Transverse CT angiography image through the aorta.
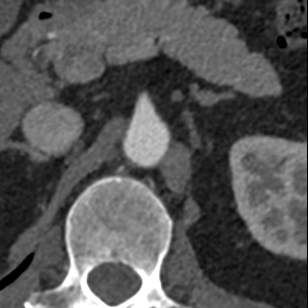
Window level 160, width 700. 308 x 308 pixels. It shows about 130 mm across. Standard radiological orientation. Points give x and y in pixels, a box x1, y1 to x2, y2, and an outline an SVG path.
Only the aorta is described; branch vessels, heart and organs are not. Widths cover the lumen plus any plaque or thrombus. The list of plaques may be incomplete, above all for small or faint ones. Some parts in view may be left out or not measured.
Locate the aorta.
Outline M144 113H153L168 132L165 151L152 164L134 161L125 150L132 120Z.
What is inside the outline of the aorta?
Lumen: near 310 HU.
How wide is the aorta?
22 x 18 mm.
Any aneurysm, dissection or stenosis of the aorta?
Single lumen, without aneurysm or stenosis.